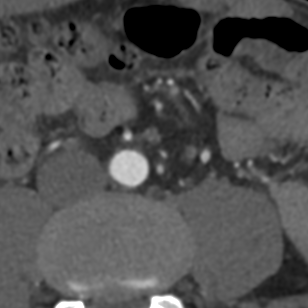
CT angiogram of the abdomen, axial slice.
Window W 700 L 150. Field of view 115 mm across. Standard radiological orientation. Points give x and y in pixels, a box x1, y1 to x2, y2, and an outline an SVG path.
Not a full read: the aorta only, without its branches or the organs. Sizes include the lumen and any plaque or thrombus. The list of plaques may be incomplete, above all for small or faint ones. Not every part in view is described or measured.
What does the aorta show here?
Abdominal aorta: x1=110 y1=150 x2=146 y2=185
- finding: unremarkable
- size: diameter about 14 mm